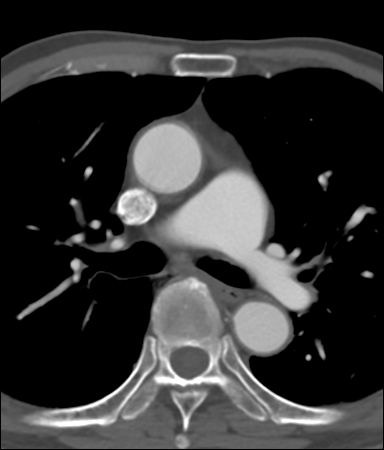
Transverse CT angiography image through the chest.
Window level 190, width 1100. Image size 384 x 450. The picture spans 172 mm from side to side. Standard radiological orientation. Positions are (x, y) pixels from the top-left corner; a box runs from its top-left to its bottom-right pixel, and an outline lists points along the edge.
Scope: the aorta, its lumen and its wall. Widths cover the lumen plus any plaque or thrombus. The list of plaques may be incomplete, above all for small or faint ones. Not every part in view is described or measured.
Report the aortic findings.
Ascending aorta (134, 125)-(200, 191): no aneurysm, dissection or stenosis, 31 x 30 mm.
Descending aorta (236, 303)-(287, 350): single lumen, without aneurysm or stenosis, measuring 24 by 21 mm.